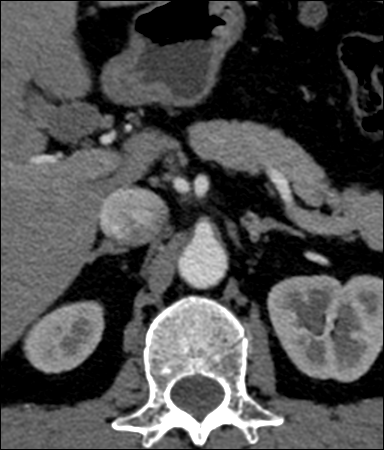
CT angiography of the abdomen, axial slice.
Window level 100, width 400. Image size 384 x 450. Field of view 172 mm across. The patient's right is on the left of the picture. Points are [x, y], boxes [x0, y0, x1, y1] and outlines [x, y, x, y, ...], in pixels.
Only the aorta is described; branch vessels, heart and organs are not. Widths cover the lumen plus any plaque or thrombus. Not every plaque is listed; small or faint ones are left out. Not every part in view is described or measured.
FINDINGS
Abdominal aorta [180, 239, 224, 285]: no aneurysm, dissection or stenosis, about 20 mm across.
Summary:
No aneurysm, dissection or stenosis here.